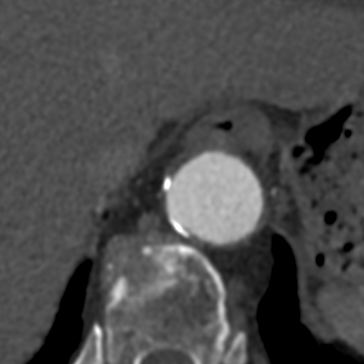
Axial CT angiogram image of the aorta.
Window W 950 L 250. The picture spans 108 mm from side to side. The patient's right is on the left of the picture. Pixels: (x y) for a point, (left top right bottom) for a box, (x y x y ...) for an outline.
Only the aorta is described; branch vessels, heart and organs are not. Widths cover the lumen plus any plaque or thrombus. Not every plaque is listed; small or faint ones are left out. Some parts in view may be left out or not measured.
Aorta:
Aorta (162 152 261 242): single lumen, without aneurysm or stenosis, about 28 mm across. Lumen: near 430 HU. Calcified plaque: (167 183), along the right wall; (178 227), along the right posterior wall.
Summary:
No aneurysm, dissection or stenosis here. Atherosclerosis, with aortic wall calcification.